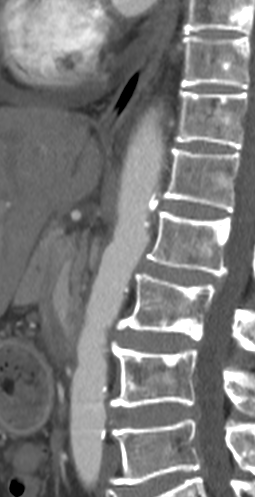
CT angiogram of the abdomen, sagittal view.
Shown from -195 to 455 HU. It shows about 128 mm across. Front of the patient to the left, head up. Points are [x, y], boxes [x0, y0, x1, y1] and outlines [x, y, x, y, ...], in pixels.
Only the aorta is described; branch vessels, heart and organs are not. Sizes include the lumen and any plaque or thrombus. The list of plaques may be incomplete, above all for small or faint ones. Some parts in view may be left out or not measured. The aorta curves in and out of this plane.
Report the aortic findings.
Aorta from the diaphragm to the abdominal part outline [158, 107, 168, 111, 168, 125, 156, 177, 162, 184, 151, 241, 145, 242, 125, 284, 127, 294, 122, 295, 117, 313, 103, 330, 106, 436, 101, 440, 99, 464, 77, 464, 72, 443, 73, 378, 80, 363, 77, 348, 103, 255, 115, 238, 130, 147, 147, 115]: not aneurysmal, dissected or narrowed, cut off-center by this plane. Non-calcified plaque or thrombus: [149, 230]; [151, 216]; outline [158, 107, 163, 107, 168, 111, 166, 120, 168, 125, 163, 142, 160, 141, 160, 135, 155, 131, 154, 111]. Wall calcification: [103, 434]; [104, 389]; [146, 224]; [153, 204].